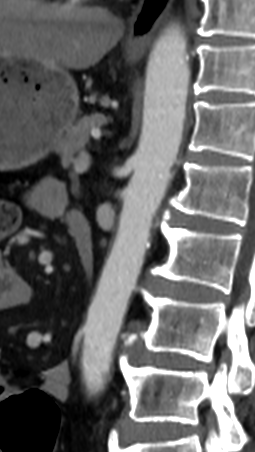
Sagittal CT angiography reformat of the abdominal aorta.
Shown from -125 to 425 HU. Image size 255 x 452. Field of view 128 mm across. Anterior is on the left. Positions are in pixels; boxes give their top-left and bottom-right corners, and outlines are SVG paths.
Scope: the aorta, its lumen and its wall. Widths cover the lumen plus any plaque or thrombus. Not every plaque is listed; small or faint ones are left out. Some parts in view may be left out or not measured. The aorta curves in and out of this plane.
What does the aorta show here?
Aorta from the diaphragm to the abdominal part x1=77 y1=28 x2=195 y2=389: single lumen, without aneurysm or stenosis, up to about 22 mm wide on this picture. Non-calcified wall material: (x=153, y=232); (x=184, y=132); (x=190, y=66). Wall calcification: (x=147, y=244).